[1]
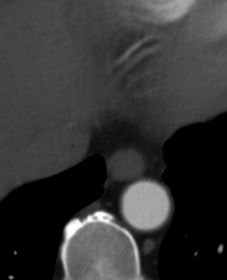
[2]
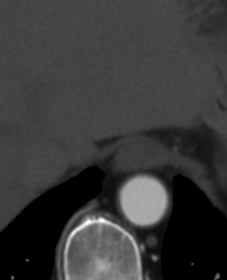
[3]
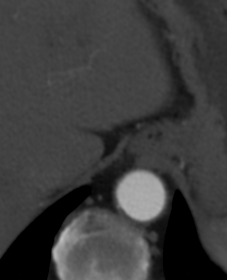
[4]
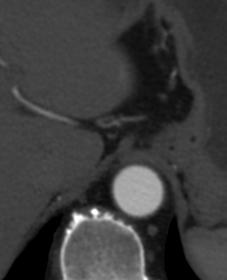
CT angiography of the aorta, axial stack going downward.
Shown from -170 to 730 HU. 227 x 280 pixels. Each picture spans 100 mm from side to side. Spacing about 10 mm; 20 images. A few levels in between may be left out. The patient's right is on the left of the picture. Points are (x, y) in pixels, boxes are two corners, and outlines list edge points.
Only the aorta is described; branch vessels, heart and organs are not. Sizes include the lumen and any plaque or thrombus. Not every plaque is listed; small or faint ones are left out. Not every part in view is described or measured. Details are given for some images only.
Image 3. Aorta (117, 170)-(165, 221): single lumen, without aneurysm or stenosis, measuring 23 by 21 mm.
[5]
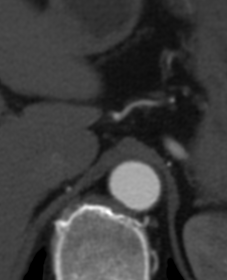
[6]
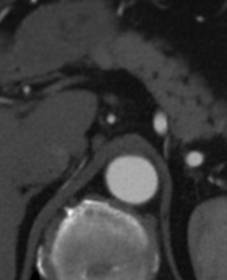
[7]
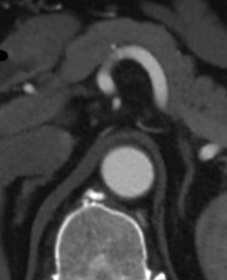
Image 5. Aorta (109, 162)-(160, 208): not aneurysmal, dissected or narrowed, about 22 mm across.
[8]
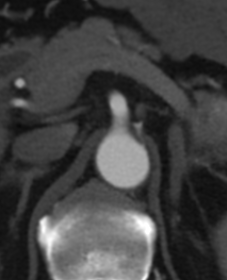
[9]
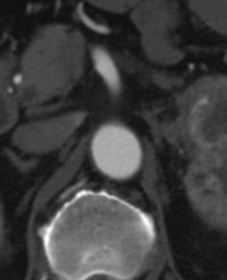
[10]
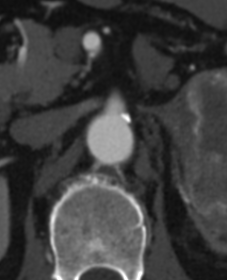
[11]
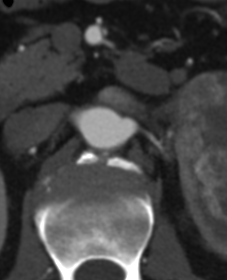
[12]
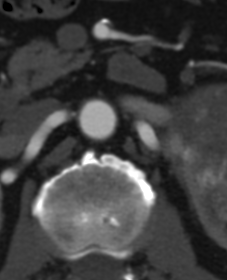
Image 12. Abdominal aorta (80, 101)-(114, 138): not aneurysmal, dissected or narrowed, about 16 mm across.
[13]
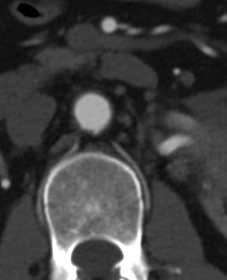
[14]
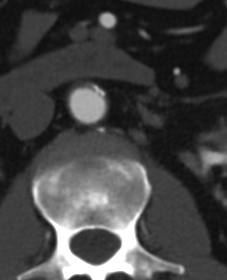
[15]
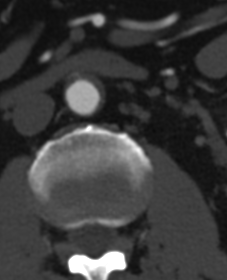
Image 13. Abdominal aorta (74, 94)-(110, 131): no aneurysm, dissection or stenosis, measuring 17 by 16 mm.
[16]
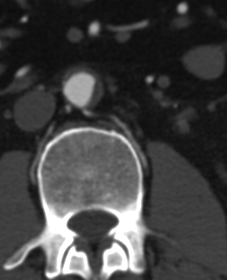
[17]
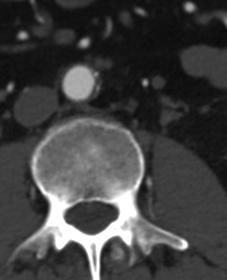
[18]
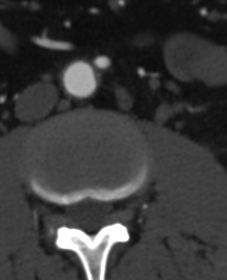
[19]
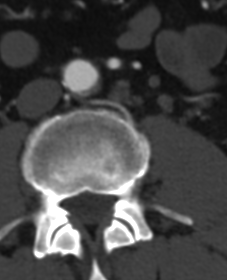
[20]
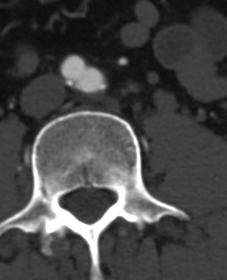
Image 18. Abdominal aorta (63, 62)-(101, 96): no aneurysm, dissection or stenosis, measuring 18 by 15 mm. Non-calcified plaque or thrombus: (97, 74), on the left side.
Conclusion:
No aneurysm, dissection or stenosis on these images. Atherosclerosis, with calcified and non-calcified wall material.